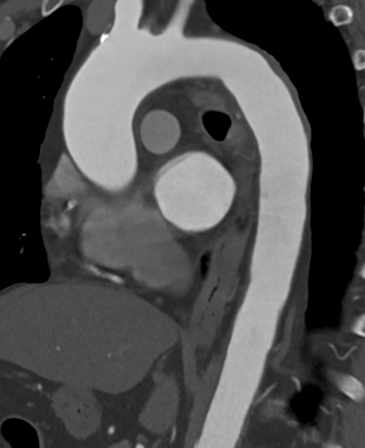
Oblique sagittal (candy-cane) CT angiogram reformat of the thoracic aorta.
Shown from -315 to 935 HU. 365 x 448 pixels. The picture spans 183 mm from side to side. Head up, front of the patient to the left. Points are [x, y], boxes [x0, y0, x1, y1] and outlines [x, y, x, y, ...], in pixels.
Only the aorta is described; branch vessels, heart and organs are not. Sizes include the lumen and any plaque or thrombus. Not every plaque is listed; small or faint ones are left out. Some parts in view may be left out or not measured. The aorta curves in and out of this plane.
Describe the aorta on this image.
Aorta from the ascending part to the diaphragm outline [114, 24, 137, 24, 152, 35, 180, 24, 185, 38, 226, 37, 250, 45, 273, 59, 291, 84, 308, 126, 300, 241, 233, 447, 193, 445, 203, 433, 221, 350, 252, 280, 260, 148, 224, 81, 195, 74, 159, 84, 140, 100, 131, 119, 134, 149, 68, 149, 65, 98, 102, 28]: slightly wide in the ascending part (borderline), with no dissection or stenosis, greatest width here about 36 mm. Non-calcified wall material: outline [229, 331, 232, 334, 222, 372, 215, 394, 210, 404, 207, 405, 209, 392, 214, 386, 213, 380, 219, 371, 223, 354, 221, 350]; outline [261, 52, 273, 60, 277, 65, 277, 70, 291, 84, 295, 101, 291, 98, 282, 80, 260, 54]. Wall calcification: [103, 37].